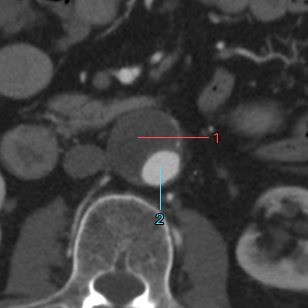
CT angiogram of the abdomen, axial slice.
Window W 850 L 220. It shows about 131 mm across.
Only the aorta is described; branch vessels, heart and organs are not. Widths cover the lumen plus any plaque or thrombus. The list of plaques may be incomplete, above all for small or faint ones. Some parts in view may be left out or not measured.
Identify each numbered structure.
1. False lumen of the abdominal aorta.
2. True lumen of the abdominal aorta.
Dissection of the abdominal aorta.